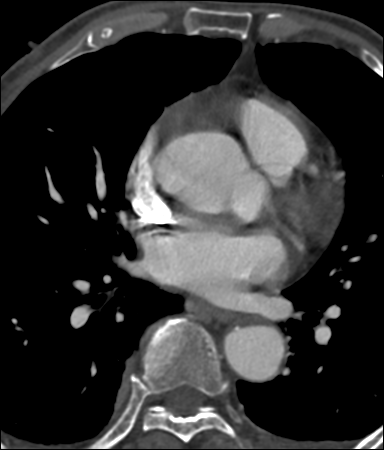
CT angiogram of the chest, axial slice.
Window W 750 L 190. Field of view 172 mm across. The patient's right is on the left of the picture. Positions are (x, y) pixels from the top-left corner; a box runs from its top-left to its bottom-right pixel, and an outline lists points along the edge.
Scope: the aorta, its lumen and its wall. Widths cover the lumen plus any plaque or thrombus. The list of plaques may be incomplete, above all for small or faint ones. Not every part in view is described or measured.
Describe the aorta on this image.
Descending thoracic aorta outline (237, 326) (269, 327) (278, 333) (282, 340) (282, 356) (271, 375) (265, 378) (250, 378) (240, 374) (231, 365) (225, 351) (225, 339): no aneurysm, dissection or stenosis, 26 x 24 mm.